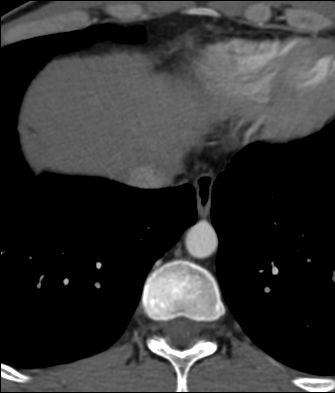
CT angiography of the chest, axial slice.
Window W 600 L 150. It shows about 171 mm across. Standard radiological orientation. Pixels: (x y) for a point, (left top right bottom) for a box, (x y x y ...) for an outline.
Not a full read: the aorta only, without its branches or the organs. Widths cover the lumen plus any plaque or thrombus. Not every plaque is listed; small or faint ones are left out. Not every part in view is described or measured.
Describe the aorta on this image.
Descending thoracic aorta (187 223 215 256): unremarkable, measuring 18 by 15 mm. Contrast-filled lumen: about 270 HU.